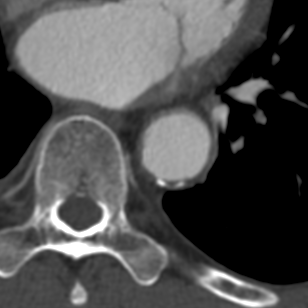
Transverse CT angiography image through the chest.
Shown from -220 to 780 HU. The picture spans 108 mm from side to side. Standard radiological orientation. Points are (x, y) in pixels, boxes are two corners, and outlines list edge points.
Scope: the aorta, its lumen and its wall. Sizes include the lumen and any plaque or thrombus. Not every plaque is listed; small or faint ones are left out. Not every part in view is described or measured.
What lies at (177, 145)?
Lumen of the descending aorta.
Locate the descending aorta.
Outline (171, 113) (192, 113) (204, 123) (210, 137) (204, 166) (194, 176) (183, 179) (156, 176) (142, 162) (146, 131) (153, 121).
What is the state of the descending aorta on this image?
Single lumen, without aneurysm or stenosis.
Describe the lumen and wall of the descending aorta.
Lumen: near 430 HU.
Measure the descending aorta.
25 x 23 mm.